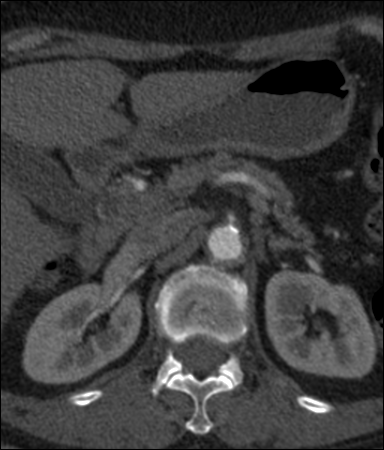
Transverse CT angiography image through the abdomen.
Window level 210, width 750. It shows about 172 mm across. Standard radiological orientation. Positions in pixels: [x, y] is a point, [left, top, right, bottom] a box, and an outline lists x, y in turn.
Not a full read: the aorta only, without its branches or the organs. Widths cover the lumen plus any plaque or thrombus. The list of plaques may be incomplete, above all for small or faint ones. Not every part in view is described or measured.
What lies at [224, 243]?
Lumen of the abdominal aorta.
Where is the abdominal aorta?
Outline [225, 227, 237, 229, 239, 254, 236, 257, 216, 257, 210, 248, 212, 234, 218, 228].
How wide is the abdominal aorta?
15 x 13 mm.
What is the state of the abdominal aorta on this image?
No aneurysm, dissection or stenosis.
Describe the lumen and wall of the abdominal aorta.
Lumen: about 310 HU. Calcified plaque: [233, 229], on the left anterior side.